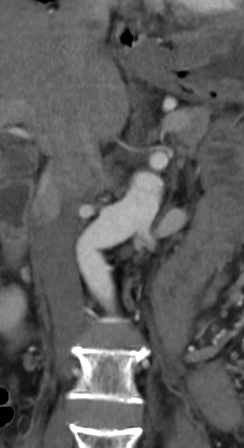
Coronal CT angiography reformat of the abdominal aorta.
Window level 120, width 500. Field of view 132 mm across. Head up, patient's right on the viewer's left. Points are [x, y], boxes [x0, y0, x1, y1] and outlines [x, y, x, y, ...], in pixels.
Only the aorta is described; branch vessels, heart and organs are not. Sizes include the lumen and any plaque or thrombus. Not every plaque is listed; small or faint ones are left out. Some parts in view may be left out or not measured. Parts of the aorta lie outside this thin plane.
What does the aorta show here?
Abdominal aorta outline [139, 172, 155, 174, 162, 182, 157, 212, 149, 229, 132, 233, 107, 247, 97, 248, 108, 265, 112, 286, 111, 302, 102, 303, 79, 267, 78, 240, 104, 207, 111, 207, 124, 199]: single lumen, without aneurysm or stenosis, greatest width here about 19 mm.